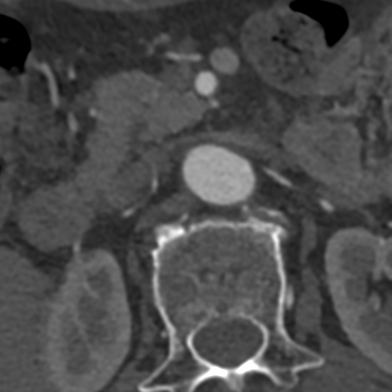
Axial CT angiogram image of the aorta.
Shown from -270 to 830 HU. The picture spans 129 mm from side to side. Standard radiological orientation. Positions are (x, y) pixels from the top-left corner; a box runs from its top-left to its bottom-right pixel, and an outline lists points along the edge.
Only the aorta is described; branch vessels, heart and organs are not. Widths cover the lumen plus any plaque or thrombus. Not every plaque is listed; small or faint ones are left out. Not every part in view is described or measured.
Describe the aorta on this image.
Aorta (184, 144)-(254, 204): no aneurysm, dissection or stenosis, short axis about 19 mm (oblique cut). Lumen: near 420 HU.